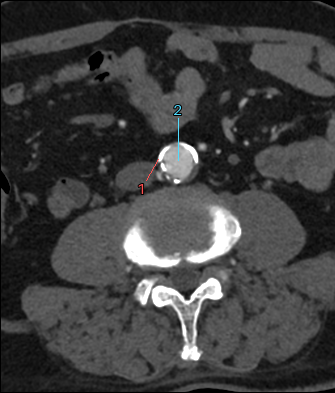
Axial CT angiogram image of the abdomen.
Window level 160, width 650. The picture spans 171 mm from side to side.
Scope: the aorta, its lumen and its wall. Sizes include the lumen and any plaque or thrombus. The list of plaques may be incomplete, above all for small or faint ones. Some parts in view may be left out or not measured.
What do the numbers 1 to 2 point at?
1. Calcified plaque in the abdominal aorta.
2. Patent lumen of the abdominal aorta.
No aneurysm, dissection or stenosis here. Atherosclerosis, with calcified and non-calcified wall material.